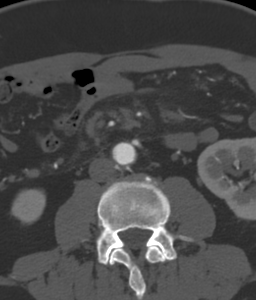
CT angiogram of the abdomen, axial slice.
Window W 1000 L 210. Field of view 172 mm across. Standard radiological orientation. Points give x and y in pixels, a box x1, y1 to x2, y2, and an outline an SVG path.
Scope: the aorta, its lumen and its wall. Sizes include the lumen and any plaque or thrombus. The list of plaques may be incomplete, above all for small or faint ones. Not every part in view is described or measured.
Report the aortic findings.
Abdominal aorta: x1=113 y1=143 x2=134 y2=164
- finding: no aneurysm, dissection or stenosis
- size: about 15 mm across